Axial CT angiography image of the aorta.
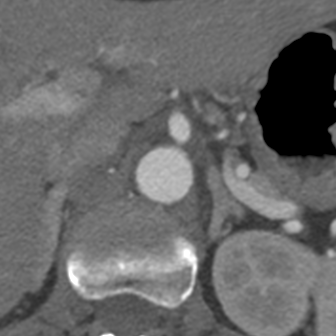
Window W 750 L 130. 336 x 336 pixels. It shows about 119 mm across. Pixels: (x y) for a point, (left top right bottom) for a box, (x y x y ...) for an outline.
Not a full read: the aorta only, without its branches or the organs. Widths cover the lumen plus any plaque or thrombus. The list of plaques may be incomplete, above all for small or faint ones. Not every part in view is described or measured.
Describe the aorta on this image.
Aorta: (134 146 192 204)
- finding: single lumen, without aneurysm or stenosis
- size: diameter about 21 mm
- lumen: about 290 HU